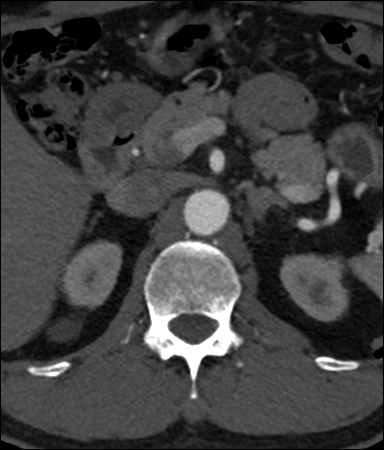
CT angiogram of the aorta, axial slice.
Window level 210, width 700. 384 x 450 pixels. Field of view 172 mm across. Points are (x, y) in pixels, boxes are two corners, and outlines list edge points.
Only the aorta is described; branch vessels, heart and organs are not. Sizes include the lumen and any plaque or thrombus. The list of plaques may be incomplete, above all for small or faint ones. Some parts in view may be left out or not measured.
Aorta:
Aorta (186, 192)-(227, 233): no aneurysm, dissection or stenosis, diameter about 19 mm. Contrast-filled lumen: near 340 HU.
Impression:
No aneurysm, dissection or stenosis here.